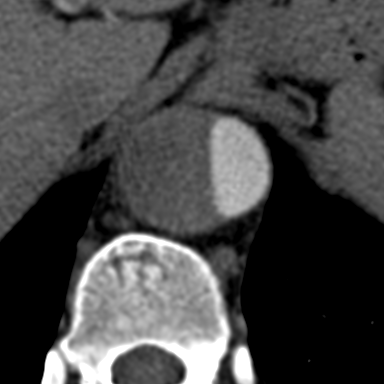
Axial CT angiography image of the abdomen.
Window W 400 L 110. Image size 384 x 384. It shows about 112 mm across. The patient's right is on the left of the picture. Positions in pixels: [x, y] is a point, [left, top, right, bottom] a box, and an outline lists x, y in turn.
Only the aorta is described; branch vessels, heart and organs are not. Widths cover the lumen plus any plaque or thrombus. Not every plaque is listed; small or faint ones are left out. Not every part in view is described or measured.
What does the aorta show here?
Abdominal aorta [119, 109, 268, 230]: dissection, measuring 44 by 35 mm. True lumen: outline [216, 118, 235, 118, 245, 125, 263, 146, 268, 162, 268, 183, 263, 195, 247, 211, 235, 216, 219, 214, 209, 192, 209, 132], along the left wall, near 180 HU. Non-calcified wall material: [164, 167], on the right side.